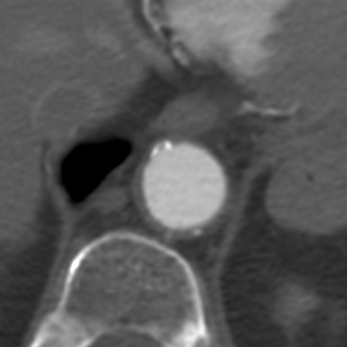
Transverse CT angiography image through the aorta.
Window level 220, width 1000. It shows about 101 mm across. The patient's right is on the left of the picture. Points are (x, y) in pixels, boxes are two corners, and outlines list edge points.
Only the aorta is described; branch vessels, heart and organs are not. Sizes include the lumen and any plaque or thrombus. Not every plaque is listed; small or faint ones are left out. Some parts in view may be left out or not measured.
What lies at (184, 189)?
Patent lumen of the aorta.
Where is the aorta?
(135, 140)-(231, 233).
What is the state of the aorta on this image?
Single lumen, without aneurysm or stenosis.
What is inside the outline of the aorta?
Patent lumen: outline (181, 142) (205, 149) (219, 163) (226, 182) (225, 195) (219, 210) (207, 222) (193, 224) (191, 229) (169, 230) (151, 216) (144, 202) (142, 178) (159, 154) (177, 154), near 450 HU. Non-calcified plaque or thrombus: outline (138, 180) (151, 217) (148, 220) (135, 205), on the right side, near 50 HU.
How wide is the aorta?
About 28 mm across.